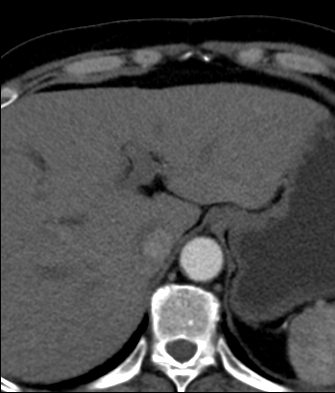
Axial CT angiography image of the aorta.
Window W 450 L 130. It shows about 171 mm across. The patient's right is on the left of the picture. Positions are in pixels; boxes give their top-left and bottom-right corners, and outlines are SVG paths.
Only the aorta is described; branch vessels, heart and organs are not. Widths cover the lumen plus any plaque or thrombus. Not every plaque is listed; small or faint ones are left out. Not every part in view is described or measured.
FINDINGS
Aorta x1=182 y1=238 x2=220 y2=278: normal, diameter about 20 mm.
Impression:
Normal aorta here.